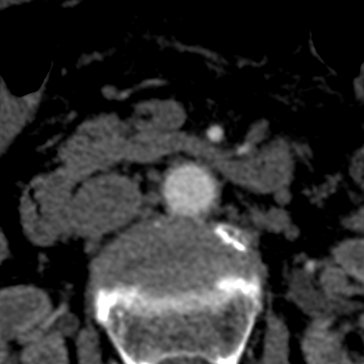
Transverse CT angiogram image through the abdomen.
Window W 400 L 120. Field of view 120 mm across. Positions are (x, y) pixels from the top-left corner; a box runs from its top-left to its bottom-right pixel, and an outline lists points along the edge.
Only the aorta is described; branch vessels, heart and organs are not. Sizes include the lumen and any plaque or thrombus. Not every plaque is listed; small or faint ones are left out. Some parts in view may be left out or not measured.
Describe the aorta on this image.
Abdominal aorta outline (181, 166) (201, 168) (214, 185) (210, 204) (195, 214) (176, 212) (166, 198) (166, 181): no aneurysm, dissection or stenosis, about 16 mm across.